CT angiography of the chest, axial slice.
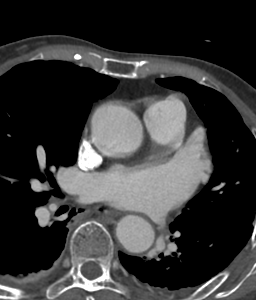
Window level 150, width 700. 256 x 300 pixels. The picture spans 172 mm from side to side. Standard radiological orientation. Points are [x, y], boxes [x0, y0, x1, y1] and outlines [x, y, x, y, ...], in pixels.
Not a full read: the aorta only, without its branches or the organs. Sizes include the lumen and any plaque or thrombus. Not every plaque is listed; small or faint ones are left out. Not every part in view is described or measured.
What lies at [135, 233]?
Contrast-filled lumen of the descending aorta.
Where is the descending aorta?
[114, 215, 154, 252].
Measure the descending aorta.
Diameter about 26 mm.
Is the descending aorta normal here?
No aneurysm, dissection or stenosis.
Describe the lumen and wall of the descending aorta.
Contrast-filled lumen: near 250 HU.